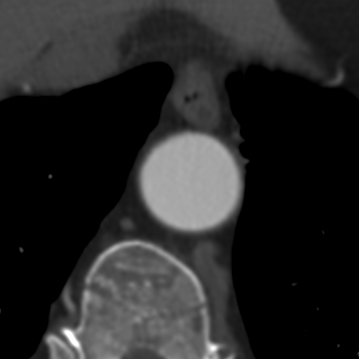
Axial CT angiogram image of the chest.
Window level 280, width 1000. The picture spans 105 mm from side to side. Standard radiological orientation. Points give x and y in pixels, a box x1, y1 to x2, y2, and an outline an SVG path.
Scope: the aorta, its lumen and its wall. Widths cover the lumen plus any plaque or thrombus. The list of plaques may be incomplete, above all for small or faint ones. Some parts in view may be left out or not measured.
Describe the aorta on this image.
[{"segment": "descending aorta", "location": "outline M179 132L213 136L228 148L239 166L242 190L235 211L223 223L202 232H183L161 223L148 210L139 190V169L146 155L156 143Z", "finding": "single lumen, without aneurysm or stenosis", "size": "about 30 mm across"}]